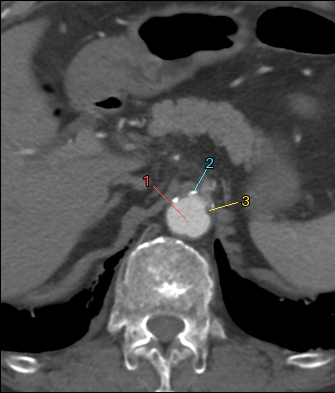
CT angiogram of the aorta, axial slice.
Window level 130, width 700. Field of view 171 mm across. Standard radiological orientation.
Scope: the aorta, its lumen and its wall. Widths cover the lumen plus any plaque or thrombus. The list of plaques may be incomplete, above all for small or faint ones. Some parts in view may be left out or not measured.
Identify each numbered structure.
1. Patent lumen of the aorta.
2. Calcified plaque in the aorta.
3. Non-calcified plaque or thrombus in the aorta.
No aneurysm, dissection or stenosis here. Calcified and non-calcified wall material.